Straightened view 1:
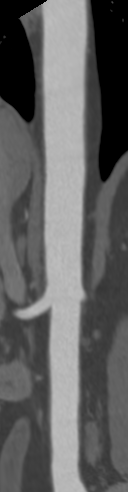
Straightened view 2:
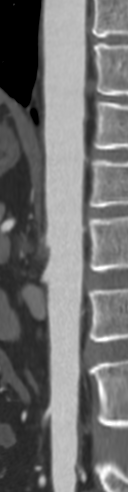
Straightened (curved planar) CT angiogram reformats of the aorta in two planes at right angles.
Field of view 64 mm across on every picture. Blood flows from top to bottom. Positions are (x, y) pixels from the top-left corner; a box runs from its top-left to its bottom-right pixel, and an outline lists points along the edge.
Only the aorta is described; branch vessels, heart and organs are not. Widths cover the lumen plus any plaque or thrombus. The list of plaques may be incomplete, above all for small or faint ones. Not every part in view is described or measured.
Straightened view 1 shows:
Aorta from the descending thoracic part to the abdominal part (40, 0)-(86, 491): unremarkable, greatest width here about 22 mm.
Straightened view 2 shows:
Aorta from the descending thoracic part to the abdominal part (41, 0)-(86, 491): unremarkable, greatest width here about 22 mm.
Conclusion:
Normal aorta here.